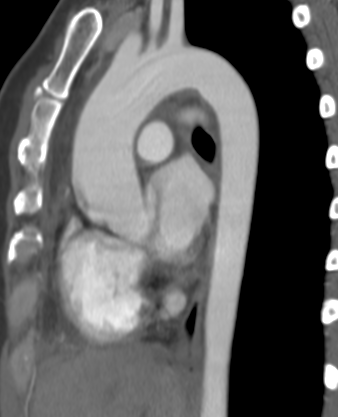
Oblique sagittal (candy-cane) CT angiography reformat of the thoracic aorta.
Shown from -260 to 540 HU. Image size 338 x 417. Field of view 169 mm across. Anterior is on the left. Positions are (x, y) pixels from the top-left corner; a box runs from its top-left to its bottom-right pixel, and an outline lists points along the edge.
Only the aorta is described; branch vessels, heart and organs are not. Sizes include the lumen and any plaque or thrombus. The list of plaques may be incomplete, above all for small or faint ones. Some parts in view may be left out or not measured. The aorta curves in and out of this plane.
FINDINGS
Aorta from the ascending part to the descending thoracic part outline (178, 25) (184, 47) (210, 52) (234, 71) (255, 120) (224, 416) (201, 416) (223, 179) (222, 133) (213, 105) (194, 86) (184, 86) (153, 104) (135, 129) (132, 157) (146, 216) (89, 216) (86, 195) (73, 181) (82, 112) (120, 45) (133, 31) (145, 47) (152, 30) (162, 45) (169, 28): single lumen, without aneurysm or stenosis, up to about 30 mm wide on this picture.
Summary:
No aneurysm, dissection or stenosis here.